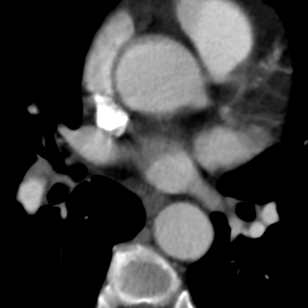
Transverse CT angiography image through the chest.
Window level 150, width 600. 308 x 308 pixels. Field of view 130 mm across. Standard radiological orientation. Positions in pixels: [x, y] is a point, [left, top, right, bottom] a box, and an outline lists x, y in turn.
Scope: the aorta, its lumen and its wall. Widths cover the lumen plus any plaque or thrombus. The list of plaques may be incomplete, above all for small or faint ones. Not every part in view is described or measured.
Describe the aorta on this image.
[{"segment": "proximal ascending aorta", "location": "outline [145, 42, 171, 42, 193, 60, 199, 75, 199, 97, 196, 100, 189, 100, 171, 109, 133, 108, 123, 100, 123, 95, 116, 87, 118, 64, 131, 45]", "finding": "no aneurysm, dissection or stenosis", "size": "about 29 mm wide, cut at a slant"},
{"segment": "descending aorta", "location": "outline [173, 204, 193, 205, 209, 223, 209, 244, 195, 258, 170, 255, 159, 244, 156, 220]", "finding": "no aneurysm, dissection or stenosis", "size": "diameter about 24 mm", "patent lumen": "near 240 HU"}]